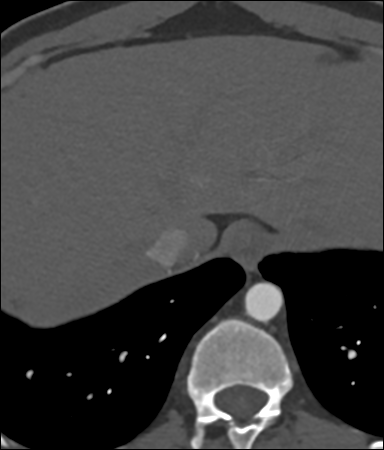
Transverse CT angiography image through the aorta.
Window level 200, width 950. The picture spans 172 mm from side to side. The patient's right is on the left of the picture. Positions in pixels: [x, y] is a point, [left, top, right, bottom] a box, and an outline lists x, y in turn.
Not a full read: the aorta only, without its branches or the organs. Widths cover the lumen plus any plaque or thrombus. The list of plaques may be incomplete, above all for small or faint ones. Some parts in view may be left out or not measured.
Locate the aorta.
Outline [258, 284, 272, 285, 281, 296, 276, 313, 266, 320, 255, 318, 246, 308, 246, 296].
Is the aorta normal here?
Normal.
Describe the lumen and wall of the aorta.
Contrast-filled lumen: near 400 HU.
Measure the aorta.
17 x 16 mm.